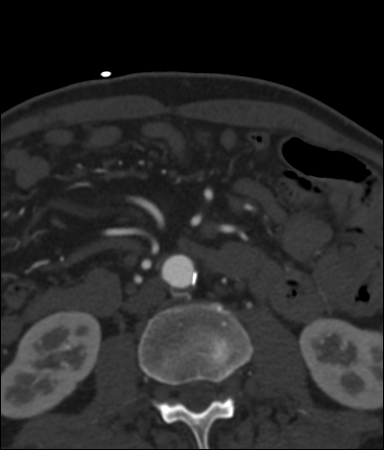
Axial CT angiogram image of the abdomen.
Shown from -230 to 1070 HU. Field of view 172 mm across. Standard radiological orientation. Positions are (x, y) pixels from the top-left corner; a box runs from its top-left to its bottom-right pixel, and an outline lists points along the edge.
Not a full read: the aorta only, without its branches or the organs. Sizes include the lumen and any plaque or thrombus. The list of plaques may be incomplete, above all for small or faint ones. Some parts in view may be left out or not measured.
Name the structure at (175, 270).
Lumen of the abdominal aorta.
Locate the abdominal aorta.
(162, 255)-(194, 293).
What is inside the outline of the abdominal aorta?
Lumen: outline (173, 255) (183, 255) (192, 262) (192, 269) (188, 270) (188, 279) (184, 282) (185, 287) (173, 287) (162, 278) (162, 266). Wall calcification: (194, 276), along the left wall.
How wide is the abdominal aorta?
Measuring 18 by 15 mm.
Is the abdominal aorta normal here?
Single lumen, without aneurysm or stenosis.